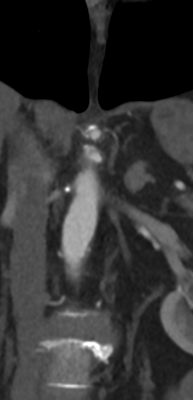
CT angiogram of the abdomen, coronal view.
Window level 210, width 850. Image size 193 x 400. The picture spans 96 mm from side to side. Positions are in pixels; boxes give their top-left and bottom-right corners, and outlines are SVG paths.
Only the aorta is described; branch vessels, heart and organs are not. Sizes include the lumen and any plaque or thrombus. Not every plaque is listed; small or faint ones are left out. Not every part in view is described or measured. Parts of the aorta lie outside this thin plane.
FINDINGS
Abdominal aorta x1=63 y1=168 x2=96 y2=265: not aneurysmal, dissected or narrowed, greatest width here about 14 mm.
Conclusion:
No aneurysm, dissection or stenosis here.